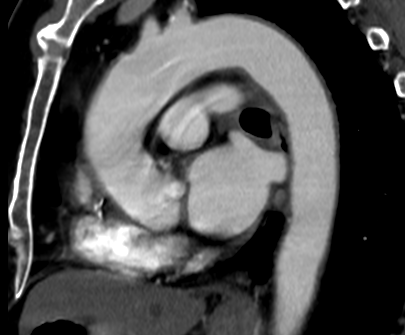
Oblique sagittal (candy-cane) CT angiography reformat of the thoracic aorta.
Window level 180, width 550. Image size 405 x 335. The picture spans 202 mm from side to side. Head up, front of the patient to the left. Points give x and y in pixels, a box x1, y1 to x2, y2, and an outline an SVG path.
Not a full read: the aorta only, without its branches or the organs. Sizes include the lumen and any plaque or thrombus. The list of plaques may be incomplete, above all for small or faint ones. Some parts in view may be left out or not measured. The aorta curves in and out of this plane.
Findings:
Aorta from the ascending part to the descending thoracic part x1=88 y1=17 x2=343 y2=334: no aneurysm, dissection or stenosis, up to about 31 mm wide on this picture. Non-calcified plaque or thrombus: (x=284, y=235); (x=320, y=267); (x=333, y=108).
Summary:
No aneurysm, dissection or stenosis here. Atherosclerosis, with non-calcified plaque or thrombus.